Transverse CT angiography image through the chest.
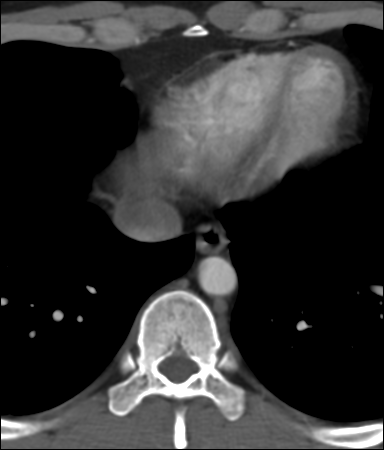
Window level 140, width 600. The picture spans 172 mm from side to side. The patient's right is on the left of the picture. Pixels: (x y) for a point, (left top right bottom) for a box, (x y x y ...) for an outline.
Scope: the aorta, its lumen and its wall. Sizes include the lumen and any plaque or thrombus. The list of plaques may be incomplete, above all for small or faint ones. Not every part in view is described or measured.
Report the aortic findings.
Descending thoracic aorta: (201 258 233 293)
- finding: normal
- size: diameter about 16 mm